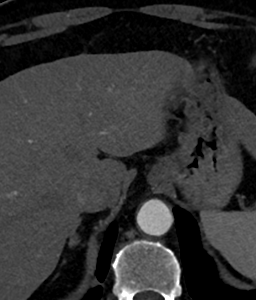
Transverse CT angiogram image through the aorta.
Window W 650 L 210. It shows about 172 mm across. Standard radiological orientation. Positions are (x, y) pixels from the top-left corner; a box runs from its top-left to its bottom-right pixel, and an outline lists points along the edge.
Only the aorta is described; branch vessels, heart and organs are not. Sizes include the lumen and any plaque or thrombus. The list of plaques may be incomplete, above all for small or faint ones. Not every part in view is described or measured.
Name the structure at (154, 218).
Lumen of the aorta.
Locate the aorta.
Outline (149, 201) (159, 201) (167, 208) (170, 214) (170, 224) (162, 233) (151, 234) (146, 232) (138, 223) (138, 214) (141, 208).
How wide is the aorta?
About 22 mm across.
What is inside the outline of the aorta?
Lumen: near 300 HU.
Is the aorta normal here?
Single lumen, without aneurysm or stenosis.